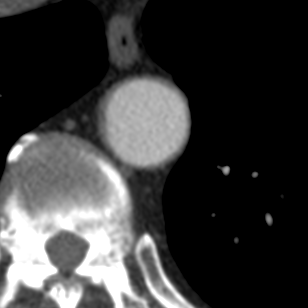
CT angiography of the chest, axial slice.
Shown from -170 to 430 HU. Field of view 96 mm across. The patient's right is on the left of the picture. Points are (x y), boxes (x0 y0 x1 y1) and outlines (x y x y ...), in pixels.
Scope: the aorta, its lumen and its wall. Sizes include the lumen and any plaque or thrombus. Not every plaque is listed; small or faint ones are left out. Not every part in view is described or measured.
Aorta:
Descending aorta (99 79 186 164): not aneurysmal, dissected or narrowed, diameter about 28 mm. Non-calcified wall material: (104 101), along the right wall, about 50 HU.
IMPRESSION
No aneurysm, dissection or stenosis here. Atherosclerosis, with non-calcified plaque or thrombus.